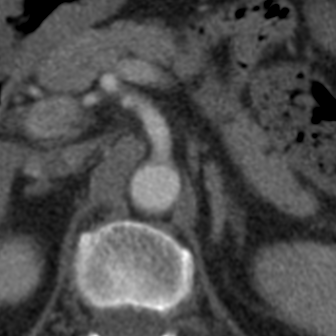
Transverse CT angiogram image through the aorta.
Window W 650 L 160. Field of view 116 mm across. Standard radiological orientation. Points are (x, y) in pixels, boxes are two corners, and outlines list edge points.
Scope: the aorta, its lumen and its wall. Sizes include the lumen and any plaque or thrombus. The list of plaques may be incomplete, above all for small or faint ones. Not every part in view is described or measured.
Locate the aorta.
Outline (161, 164) (169, 164) (177, 172) (177, 196) (165, 208) (143, 208) (133, 198) (131, 182) (145, 166).
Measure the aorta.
About 16 mm across.
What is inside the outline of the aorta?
Lumen: near 240 HU.
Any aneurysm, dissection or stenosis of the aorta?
No aneurysm, dissection or stenosis.